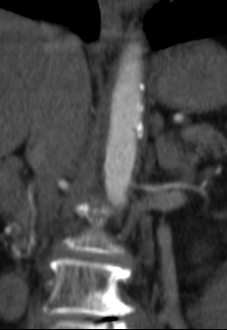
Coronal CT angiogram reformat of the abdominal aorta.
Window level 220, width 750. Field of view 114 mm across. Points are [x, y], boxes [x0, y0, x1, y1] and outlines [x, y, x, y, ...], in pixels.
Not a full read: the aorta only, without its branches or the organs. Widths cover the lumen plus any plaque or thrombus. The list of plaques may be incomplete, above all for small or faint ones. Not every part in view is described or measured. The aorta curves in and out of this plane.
FINDINGS
Abdominal aorta outline [128, 60, 137, 61, 137, 81, 142, 85, 137, 89, 142, 121, 140, 134, 134, 141, 134, 159, 123, 192, 124, 199, 112, 201, 105, 181, 106, 149, 114, 93]: not aneurysmal, dissected or narrowed, only partly in this plane. Calcified plaque: [139, 127]; [141, 86].
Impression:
No aneurysm, dissection or stenosis here. Atherosclerosis, with calcified plaque.